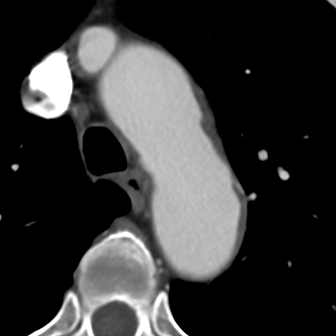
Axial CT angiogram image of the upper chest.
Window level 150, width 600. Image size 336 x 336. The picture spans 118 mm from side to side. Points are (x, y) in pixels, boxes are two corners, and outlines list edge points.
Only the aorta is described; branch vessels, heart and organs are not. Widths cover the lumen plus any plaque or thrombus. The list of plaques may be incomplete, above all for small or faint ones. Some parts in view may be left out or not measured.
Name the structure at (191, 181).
Patent lumen of the aortic arch.
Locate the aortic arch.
Outline (109, 41) (163, 52) (203, 98) (219, 156) (240, 192) (236, 243) (230, 258) (210, 276) (178, 272) (155, 235) (153, 178) (138, 151) (107, 115) (98, 81) (90, 71) (90, 64).
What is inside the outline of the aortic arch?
Patent lumen: near 290 HU. Non-calcified wall material: (199, 98); (205, 123).
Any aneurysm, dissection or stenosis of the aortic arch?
No aneurysm, dissection or stenosis.
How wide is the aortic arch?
Cut lengthwise, about 31 mm wide.